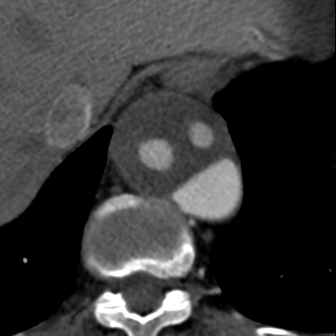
Axial CT angiogram image of the chest.
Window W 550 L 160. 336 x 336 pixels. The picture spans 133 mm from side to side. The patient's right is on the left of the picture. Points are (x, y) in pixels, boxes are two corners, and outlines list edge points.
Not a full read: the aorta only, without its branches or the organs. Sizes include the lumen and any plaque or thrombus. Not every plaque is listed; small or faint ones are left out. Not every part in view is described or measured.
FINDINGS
Descending thoracic aorta outline (153, 96) (174, 96) (192, 101) (202, 106) (225, 130) (230, 144) (230, 159) (238, 176) (238, 198) (226, 214) (204, 217) (185, 212) (178, 205) (139, 190) (120, 172) (114, 156) (117, 125) (136, 103): dissection, with two lumens, short axis about 40 mm (oblique cut). True lumen: outline (223, 160) (229, 160) (237, 171) (238, 198) (235, 205) (219, 217) (185, 212) (173, 195) (199, 174), on the left posterior side. False lumen: outline (155, 140) (164, 143) (170, 150) (167, 164) (160, 168) (148, 165) (140, 151) (143, 145), on the right side, near 200 HU. Non-calcified plaque or thrombus: (165, 119), on the right anterior side, near 20 HU.
Impression:
Dissection of the descending thoracic aorta.